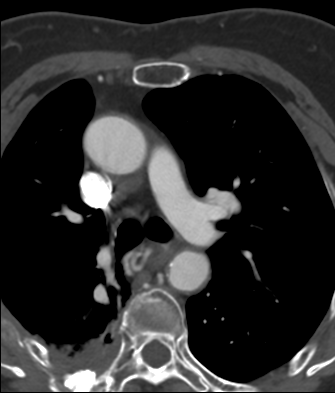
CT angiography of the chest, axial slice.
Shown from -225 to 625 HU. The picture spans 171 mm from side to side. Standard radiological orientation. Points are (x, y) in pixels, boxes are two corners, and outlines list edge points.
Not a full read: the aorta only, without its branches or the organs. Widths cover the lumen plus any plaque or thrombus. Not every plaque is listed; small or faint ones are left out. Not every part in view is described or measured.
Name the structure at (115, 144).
Lumen of the ascending aorta.
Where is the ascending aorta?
Outline (102, 118) (121, 118) (130, 123) (142, 135) (143, 156) (139, 164) (131, 171) (111, 171) (90, 156) (86, 148) (86, 133) (93, 123).
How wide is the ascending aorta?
32 x 26 mm.
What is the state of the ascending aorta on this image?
Not aneurysmal, dissected or narrowed.
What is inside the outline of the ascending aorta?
Lumen: near 360 HU.
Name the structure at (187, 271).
Lumen of the descending aorta.
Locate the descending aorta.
Outline (182, 253) (197, 254) (206, 265) (206, 273) (202, 281) (192, 289) (177, 287) (168, 276) (168, 268).
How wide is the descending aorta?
Diameter about 19 mm.
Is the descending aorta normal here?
No aneurysm, dissection or stenosis.
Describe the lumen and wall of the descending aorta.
Lumen: near 340 HU.